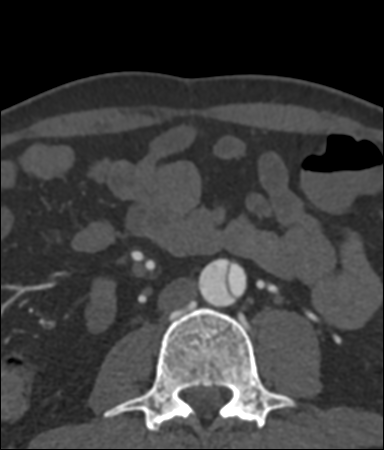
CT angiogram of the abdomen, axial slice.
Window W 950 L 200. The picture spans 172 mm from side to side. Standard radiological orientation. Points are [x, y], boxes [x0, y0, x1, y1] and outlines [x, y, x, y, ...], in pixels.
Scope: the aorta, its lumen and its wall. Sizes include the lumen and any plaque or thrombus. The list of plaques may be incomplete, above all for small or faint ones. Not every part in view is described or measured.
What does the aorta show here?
Abdominal aorta outline [216, 260, 227, 260, 237, 264, 245, 275, 243, 292, 228, 305, 210, 303, 200, 290, 201, 272]: dissection, with two lumens, diameter about 21 mm. True lumen: outline [225, 261, 237, 264, 245, 275, 245, 288, 235, 298, 231, 296, 230, 289, 225, 287, 225, 283, 228, 282, 225, 281], on the left side. False lumen: [212, 284], along the right wall, about 350 HU.